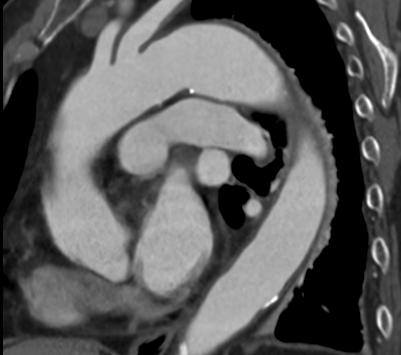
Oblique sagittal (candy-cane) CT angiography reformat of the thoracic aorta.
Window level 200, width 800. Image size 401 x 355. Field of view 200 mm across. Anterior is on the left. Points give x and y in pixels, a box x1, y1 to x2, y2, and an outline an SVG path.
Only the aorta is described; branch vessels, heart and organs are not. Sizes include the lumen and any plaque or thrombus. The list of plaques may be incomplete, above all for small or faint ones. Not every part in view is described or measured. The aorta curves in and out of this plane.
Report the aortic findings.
[{"segment": "aorta from the ascending part to the descending thoracic part", "location": "outline M198 24L251 34L290 68L307 119L319 128L328 185L316 230L277 300L206 354H180L214 285L278 202L280 179L290 176L294 126L246 101L175 91L104 137L85 162L90 187L125 237H54L45 202L59 197L62 108L92 56Z", "finding": "mildly dilated in the arch", "size": "greatest width here about 35 mm", "non-calcified plaque or thrombus": "(x=113, y=60); (x=142, y=48); outline M248 34L279 56L292 72L307 119L319 128L324 167L313 143L304 140L298 161L288 166V151L296 139L290 131L294 126L259 104L290 93L282 90L276 68L280 64H274Z", "wall calcification": "(x=184, y=351); (x=191, y=91); (x=274, y=299)"}]